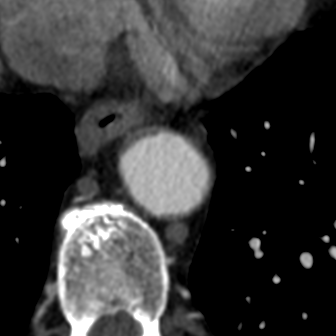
CT angiogram of the chest, axial slice.
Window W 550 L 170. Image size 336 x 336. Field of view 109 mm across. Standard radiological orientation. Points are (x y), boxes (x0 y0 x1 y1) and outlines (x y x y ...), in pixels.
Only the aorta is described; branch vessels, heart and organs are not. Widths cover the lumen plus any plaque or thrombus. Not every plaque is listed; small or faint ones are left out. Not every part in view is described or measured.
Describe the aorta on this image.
Descending aorta outline (159 134 180 136 199 155 207 170 201 198 186 211 155 214 133 196 125 180 121 157 136 142): no aneurysm, dissection or stenosis, about 25 mm wide, cut at a slant. Lumen: about 280 HU.